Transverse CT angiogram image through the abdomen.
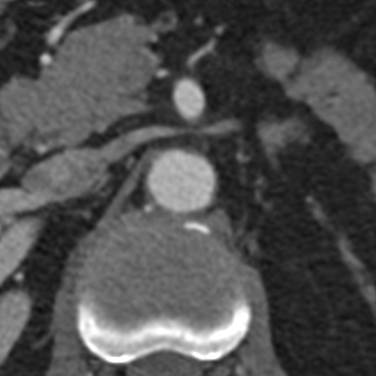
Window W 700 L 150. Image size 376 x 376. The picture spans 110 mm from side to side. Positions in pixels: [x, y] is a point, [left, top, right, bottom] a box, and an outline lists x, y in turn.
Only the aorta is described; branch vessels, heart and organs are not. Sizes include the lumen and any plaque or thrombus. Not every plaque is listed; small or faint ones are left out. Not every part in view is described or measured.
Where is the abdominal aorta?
[149, 153, 212, 210].
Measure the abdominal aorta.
Diameter about 18 mm.
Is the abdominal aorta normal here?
Single lumen, without aneurysm or stenosis.
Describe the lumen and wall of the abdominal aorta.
Patent lumen: near 270 HU.